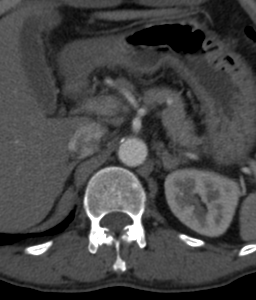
CT angiogram of the aorta, axial slice.
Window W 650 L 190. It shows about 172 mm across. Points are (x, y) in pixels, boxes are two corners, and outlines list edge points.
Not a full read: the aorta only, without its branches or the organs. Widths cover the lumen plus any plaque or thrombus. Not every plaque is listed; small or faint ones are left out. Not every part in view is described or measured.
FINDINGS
Aorta (119, 137)-(146, 165): single lumen, without aneurysm or stenosis, measuring 20 by 18 mm.
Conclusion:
No aneurysm, dissection or stenosis here.